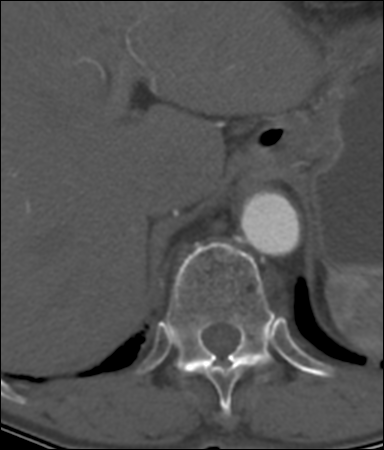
Transverse CT angiogram image through the aorta.
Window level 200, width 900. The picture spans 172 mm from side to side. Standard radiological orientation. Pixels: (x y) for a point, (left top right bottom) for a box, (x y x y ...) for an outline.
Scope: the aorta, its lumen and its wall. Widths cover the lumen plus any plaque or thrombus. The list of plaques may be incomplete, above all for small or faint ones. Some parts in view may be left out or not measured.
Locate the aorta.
(240 192 299 254).
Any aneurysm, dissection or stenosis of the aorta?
Single lumen, without aneurysm or stenosis.
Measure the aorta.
About 26 mm wide, cut at a slant.
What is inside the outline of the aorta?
Contrast-filled lumen: about 340 HU.